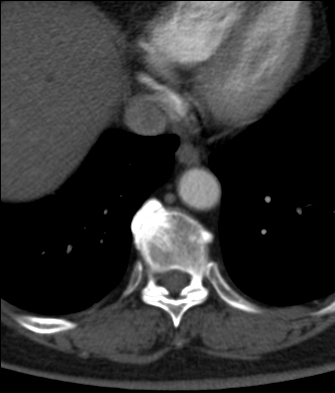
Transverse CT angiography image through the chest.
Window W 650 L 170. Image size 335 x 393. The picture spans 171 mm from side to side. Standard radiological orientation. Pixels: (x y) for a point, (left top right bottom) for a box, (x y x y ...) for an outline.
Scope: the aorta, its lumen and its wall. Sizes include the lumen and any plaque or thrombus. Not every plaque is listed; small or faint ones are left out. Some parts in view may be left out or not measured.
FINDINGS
Descending thoracic aorta (177 168 220 210): single lumen, without aneurysm or stenosis, diameter about 23 mm. Lumen: outline (191 169 203 170 214 178 218 195 212 205 195 207 187 203 179 194 181 179), about 250 HU.
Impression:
No aneurysm, dissection or stenosis here.